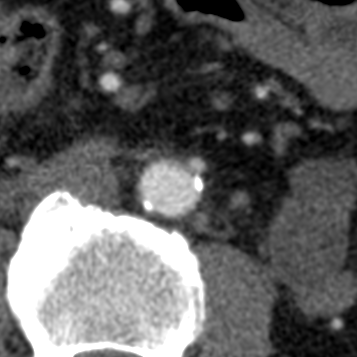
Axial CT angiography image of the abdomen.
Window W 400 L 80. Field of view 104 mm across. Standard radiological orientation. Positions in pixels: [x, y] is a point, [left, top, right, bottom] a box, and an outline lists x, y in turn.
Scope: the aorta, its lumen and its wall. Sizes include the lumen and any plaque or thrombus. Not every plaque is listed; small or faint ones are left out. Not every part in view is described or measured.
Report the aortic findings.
Abdominal aorta: [143, 165, 199, 215]
- finding: not aneurysmal, dissected or narrowed
- size: 17 x 14 mm
- lumen: near 190 HU
- calcified plaque: [198, 185], on the left side